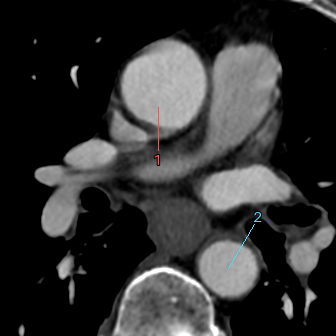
Axial CT angiography image of the chest.
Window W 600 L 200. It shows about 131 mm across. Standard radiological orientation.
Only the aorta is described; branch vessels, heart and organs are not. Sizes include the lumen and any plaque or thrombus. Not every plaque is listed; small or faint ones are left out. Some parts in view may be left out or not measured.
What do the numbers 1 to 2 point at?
1. Lumen of the ascending aorta.
2. Lumen of the descending aorta.
No aneurysm, dissection or stenosis here.